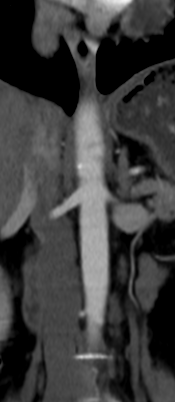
Coronal CT angiography reformat of the abdominal aorta.
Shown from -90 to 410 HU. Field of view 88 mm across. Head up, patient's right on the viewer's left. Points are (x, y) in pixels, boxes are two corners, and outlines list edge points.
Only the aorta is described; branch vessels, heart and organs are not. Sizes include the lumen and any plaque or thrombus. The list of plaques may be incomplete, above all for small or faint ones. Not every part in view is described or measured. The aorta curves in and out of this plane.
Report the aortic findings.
Abdominal aorta outline (85, 107) (92, 107) (95, 114) (95, 122) (100, 135) (99, 178) (106, 191) (103, 211) (106, 226) (106, 284) (102, 314) (96, 328) (91, 328) (87, 312) (88, 298) (82, 257) (82, 205) (79, 199) (79, 188) (83, 179) (76, 165) (79, 159) (77, 154) (79, 117): no aneurysm, dissection or stenosis, only partly in this plane.